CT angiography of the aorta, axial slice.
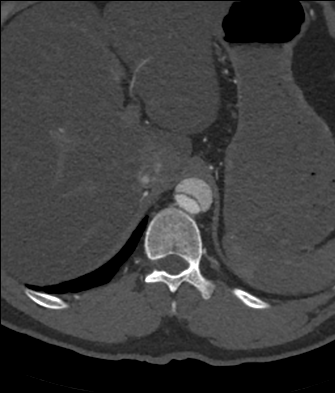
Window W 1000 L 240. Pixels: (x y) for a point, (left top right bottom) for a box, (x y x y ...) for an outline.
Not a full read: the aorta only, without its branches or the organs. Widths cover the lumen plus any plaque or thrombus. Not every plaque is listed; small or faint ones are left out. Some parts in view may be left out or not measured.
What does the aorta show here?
Aorta (176 178 211 213): dissection, with two lumens. True lumen: outline (176 194 184 194 195 200 203 210 193 213 185 206 178 203 176 200), on the right posterior side, about 400 HU. False lumen: outline (188 178 201 179 209 187 211 191 211 202 207 209 205 210 197 201 198 199 191 194 177 192 177 185 184 179), on the left anterior side, near 300 HU.